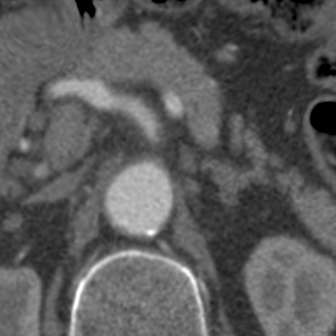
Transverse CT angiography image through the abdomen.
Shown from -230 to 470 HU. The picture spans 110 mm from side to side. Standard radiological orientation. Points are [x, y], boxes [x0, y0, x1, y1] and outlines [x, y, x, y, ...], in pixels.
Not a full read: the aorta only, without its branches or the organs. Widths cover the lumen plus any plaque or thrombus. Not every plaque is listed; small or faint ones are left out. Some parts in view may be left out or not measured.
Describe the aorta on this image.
Abdominal aorta: [108, 155, 171, 232]
- finding: not aneurysmal, dissected or narrowed
- size: about 20 mm wide, cut at a slant